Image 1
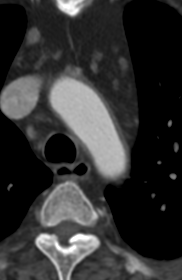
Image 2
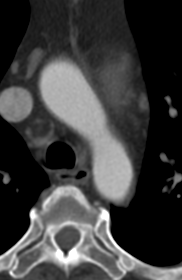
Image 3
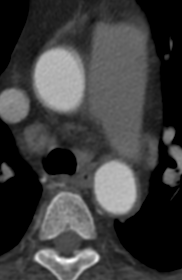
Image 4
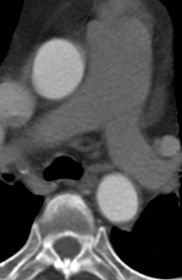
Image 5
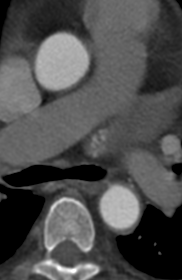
Axial CT angiogram series of the aorta from top to bottom.
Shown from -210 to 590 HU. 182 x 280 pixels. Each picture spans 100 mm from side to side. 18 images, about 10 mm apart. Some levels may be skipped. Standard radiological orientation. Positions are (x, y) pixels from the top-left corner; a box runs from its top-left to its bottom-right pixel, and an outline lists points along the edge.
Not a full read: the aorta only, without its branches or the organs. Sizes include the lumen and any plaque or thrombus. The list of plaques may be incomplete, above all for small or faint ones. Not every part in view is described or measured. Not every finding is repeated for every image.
Image 1. Aortic arch outline (62, 78) (72, 78) (86, 85) (94, 91) (106, 108) (124, 151) (124, 167) (118, 174) (106, 176) (100, 171) (90, 150) (53, 108) (51, 90) (54, 84): not aneurysmal, dissected or narrowed, seen along its length, about 22 mm in width.
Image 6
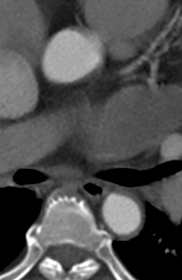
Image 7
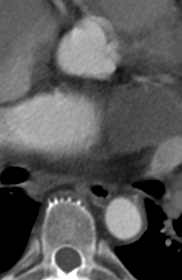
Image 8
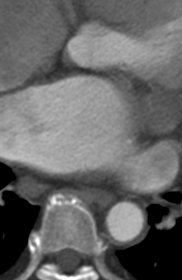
Image 6. Descending aorta (103, 189)-(141, 233): single lumen, without aneurysm or stenosis, measuring 25 by 21 mm. Non-calcified plaque or thrombus: (124, 192), along the anterior wall.
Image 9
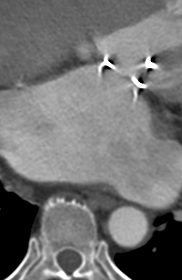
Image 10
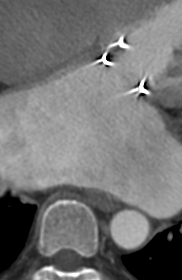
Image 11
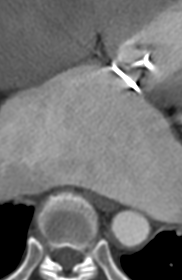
Image 10. Descending aorta (111, 211)-(147, 248): not aneurysmal, dissected or narrowed, 21 x 20 mm.
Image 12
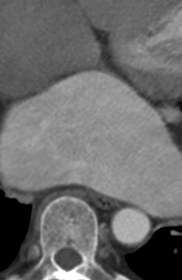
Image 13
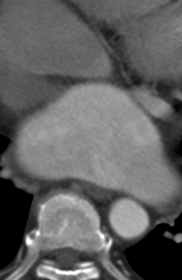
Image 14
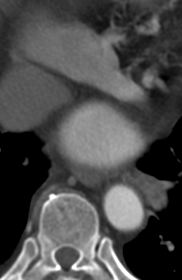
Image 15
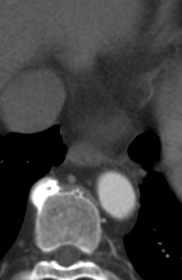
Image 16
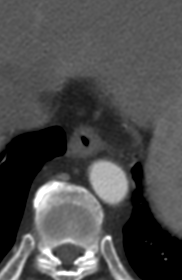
Image 12. Descending aorta (113, 208)-(149, 243): single lumen, without aneurysm or stenosis, about 20 mm across.
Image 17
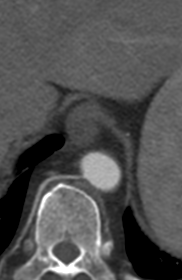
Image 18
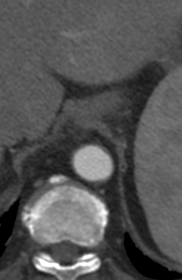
Image 17. Aorta (81, 153)-(119, 189): single lumen, without aneurysm or stenosis, short axis about 18 mm (oblique cut).
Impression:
No aneurysm, dissection or stenosis on these images. Atherosclerosis, with non-calcified plaque or thrombus.